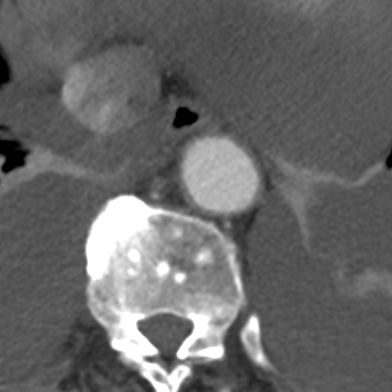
CT angiography of the aorta, axial slice.
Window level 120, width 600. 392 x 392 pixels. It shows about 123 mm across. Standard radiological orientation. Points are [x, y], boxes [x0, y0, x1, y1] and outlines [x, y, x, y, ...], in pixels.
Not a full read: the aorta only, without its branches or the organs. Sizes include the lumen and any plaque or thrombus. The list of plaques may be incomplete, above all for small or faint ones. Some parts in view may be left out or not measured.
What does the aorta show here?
Aorta: [183, 139, 255, 210]
- finding: no aneurysm, dissection or stenosis
- size: measuring 24 by 21 mm
- lumen: near 240 HU